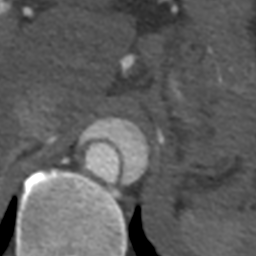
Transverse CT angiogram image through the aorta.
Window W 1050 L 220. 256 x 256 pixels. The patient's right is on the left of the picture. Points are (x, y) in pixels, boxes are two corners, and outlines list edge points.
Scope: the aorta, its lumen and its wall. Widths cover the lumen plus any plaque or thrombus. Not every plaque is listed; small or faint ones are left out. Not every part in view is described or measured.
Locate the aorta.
Outline (109, 118) (126, 120) (137, 127) (147, 146) (147, 164) (138, 178) (128, 183) (117, 179) (107, 181) (86, 167) (86, 148) (81, 135) (94, 122).
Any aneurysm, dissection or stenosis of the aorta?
Dissected, with a true and a false lumen.
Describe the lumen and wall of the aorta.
True lumen: outline (93, 143) (105, 143) (115, 148) (119, 167) (114, 181) (107, 181) (86, 167) (86, 150), along the right posterior wall, about 420 HU. False lumen: outline (109, 118) (126, 120) (137, 127) (147, 146) (147, 164) (140, 169) (138, 178) (128, 183) (123, 183) (123, 155) (107, 135) (81, 140) (81, 135) (94, 122), on the left anterior side, near 340 HU.